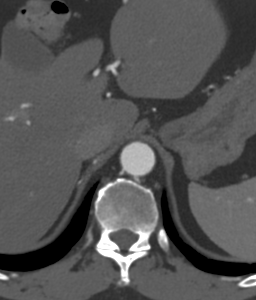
Transverse CT angiogram image through the aorta.
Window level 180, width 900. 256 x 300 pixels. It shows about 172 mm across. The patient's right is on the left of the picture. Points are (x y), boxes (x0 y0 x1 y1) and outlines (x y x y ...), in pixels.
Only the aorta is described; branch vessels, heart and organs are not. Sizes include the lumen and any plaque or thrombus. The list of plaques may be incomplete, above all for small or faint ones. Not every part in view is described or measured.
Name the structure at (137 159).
Lumen of the aorta.
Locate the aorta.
(121 142 154 176).
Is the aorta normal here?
Single lumen, without aneurysm or stenosis.
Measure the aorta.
Measuring 23 by 23 mm.
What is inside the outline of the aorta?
Lumen: about 380 HU.